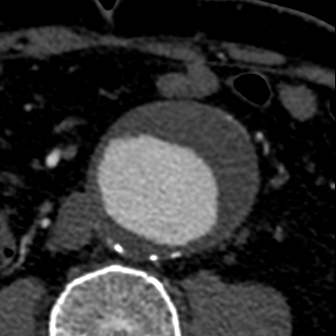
Axial CT angiography image of the abdomen.
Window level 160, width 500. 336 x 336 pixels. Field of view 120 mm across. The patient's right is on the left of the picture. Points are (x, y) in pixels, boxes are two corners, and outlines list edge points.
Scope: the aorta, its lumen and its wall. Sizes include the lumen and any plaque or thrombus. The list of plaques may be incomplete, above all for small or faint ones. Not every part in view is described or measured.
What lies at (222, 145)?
Non-calcified wall material in the abdominal aorta.
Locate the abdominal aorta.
(89, 101)-(258, 253).
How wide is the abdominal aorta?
Diameter about 59 mm.
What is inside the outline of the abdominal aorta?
Patent lumen: (176, 209), on the posterior side. Non-calcified wall material: (222, 145), around most of the circumference.
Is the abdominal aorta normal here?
Aneurysmal.